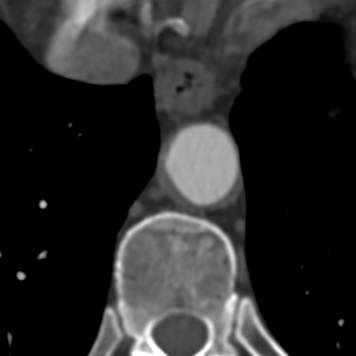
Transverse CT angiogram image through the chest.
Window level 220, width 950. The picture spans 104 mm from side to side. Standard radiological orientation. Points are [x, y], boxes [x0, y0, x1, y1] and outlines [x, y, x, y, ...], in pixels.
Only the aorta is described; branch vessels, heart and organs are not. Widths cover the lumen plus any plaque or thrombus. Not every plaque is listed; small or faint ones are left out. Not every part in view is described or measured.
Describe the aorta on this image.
[{"segment": "descending thoracic aorta", "location": "outline [190, 126, 213, 126, 222, 131, 236, 156, 232, 186, 211, 203, 190, 201, 166, 171, 166, 156, 173, 140]", "finding": "single lumen, without aneurysm or stenosis", "size": "23 x 20 mm", "patent lumen": "about 370 HU"}]